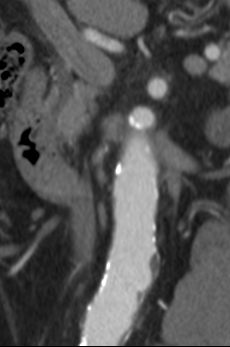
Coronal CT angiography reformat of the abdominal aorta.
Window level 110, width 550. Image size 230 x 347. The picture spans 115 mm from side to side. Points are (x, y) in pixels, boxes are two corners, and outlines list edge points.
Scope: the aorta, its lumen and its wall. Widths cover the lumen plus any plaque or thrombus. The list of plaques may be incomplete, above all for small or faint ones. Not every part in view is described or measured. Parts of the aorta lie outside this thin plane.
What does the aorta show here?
Abdominal aorta outline (134, 110) (142, 110) (146, 121) (154, 125) (146, 126) (142, 137) (156, 169) (153, 236) (157, 263) (125, 341) (79, 345) (81, 320) (99, 291) (114, 243) (115, 170) (135, 134) (127, 126): no aneurysm, dissection or stenosis, greatest width here about 23 mm. Non-calcified plaque or thrombus: (153, 263). Calcified plaque: (83, 344); (89, 308); (103, 282); (108, 265); (118, 169); (137, 125).